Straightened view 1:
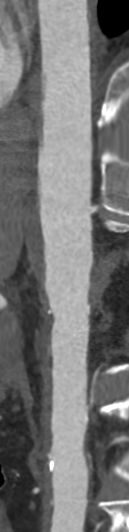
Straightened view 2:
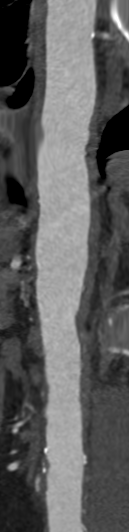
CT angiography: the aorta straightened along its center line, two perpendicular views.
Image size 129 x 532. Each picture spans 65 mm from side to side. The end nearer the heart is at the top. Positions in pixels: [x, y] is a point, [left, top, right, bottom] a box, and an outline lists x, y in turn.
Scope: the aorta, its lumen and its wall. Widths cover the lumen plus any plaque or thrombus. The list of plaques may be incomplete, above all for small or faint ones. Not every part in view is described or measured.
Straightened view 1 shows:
Aorta from the descending thoracic part to the abdominal part: [32, 0, 96, 531]
- finding: mild dilatation in the abdominal part
- size: up to about 28 mm wide on this picture
- non-calcified wall material: outline [38, 44, 41, 46, 42, 56, 40, 72, 43, 93, 43, 99, 40, 102, 43, 118, 41, 146, 35, 142, 38, 138, 32, 128, 36, 125, 34, 109, 38, 96, 34, 94, 34, 91, 38, 86, 36, 78, 39, 71, 34, 63, 34, 57]; outline [40, 232, 44, 242, 45, 281, 43, 288, 40, 287, 42, 284, 38, 282, 40, 265, 36, 260, 38, 257, 36, 254, 39, 250, 34, 237, 35, 233]; outline [43, 291, 49, 301, 45, 310, 54, 317, 50, 338, 52, 437, 50, 448, 46, 450, 52, 473, 53, 497, 48, 502, 53, 505, 50, 531, 43, 531, 41, 526, 46, 504, 42, 499, 45, 430, 40, 423, 45, 405, 42, 389, 45, 380]
- wall calcification: [51, 465]
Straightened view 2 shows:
Aorta from the descending thoracic part to the abdominal part: [30, 0, 99, 531]
- finding: wider than usual in the descending part and in the abdominal part
- size: up to about 31 mm wide on this picture
- non-calcified wall material: [39, 30]; [88, 278]
- wall calcification: [46, 450]; [92, 35]
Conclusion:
Mild dilatation of the descending thoracic aorta and abdominal aorta. Atherosclerosis, with calcified and non-calcified wall material.